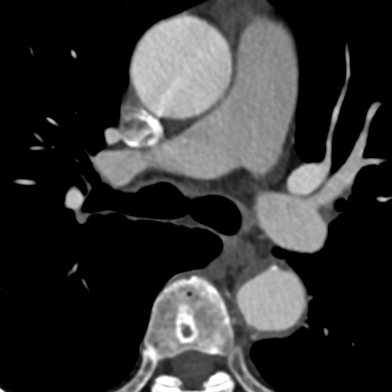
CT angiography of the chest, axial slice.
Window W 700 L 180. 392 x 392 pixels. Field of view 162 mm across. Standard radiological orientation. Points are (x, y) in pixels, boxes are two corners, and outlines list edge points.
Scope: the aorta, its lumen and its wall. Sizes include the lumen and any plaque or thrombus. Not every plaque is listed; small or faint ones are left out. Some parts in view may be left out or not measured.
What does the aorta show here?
Ascending aorta: (131, 16)-(231, 117)
- finding: mild dilatation
- size: measuring 43 by 40 mm
Descending aorta: (237, 260)-(304, 330)
- finding: not aneurysmal, dissected or narrowed
- size: diameter about 29 mm
- non-calcified wall material: outline (258, 260) (270, 260) (270, 266) (237, 288) (240, 274), along the right anterior wall